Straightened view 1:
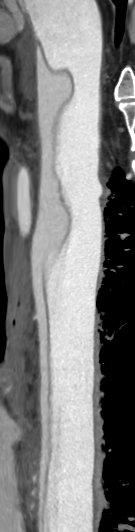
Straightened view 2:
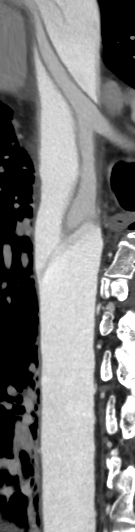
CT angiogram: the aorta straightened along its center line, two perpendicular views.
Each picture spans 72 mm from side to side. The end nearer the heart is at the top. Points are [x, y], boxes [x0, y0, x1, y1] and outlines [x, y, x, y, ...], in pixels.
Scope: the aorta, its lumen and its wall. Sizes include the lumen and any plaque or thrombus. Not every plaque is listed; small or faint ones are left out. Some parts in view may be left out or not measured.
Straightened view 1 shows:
Aorta from the ascending part to the descending thoracic part outline [31, 0, 94, 0, 101, 25, 97, 175, 103, 190, 94, 314, 101, 331, 96, 358, 102, 382, 95, 406, 103, 442, 100, 490, 106, 496, 96, 531, 39, 531, 43, 432, 36, 306, 42, 285, 33, 236, 42, 144, 38, 47, 26, 9]: dissection, up to about 36 mm wide on this picture. True lumen: [48, 509]; [52, 102]. False lumen: outline [31, 0, 94, 0, 97, 6, 101, 25, 99, 217, 72, 217, 70, 202, 60, 192, 63, 176, 53, 173, 61, 129, 58, 121, 73, 95, 74, 81, 65, 67, 49, 67, 49, 56, 26, 9]; outline [71, 219, 101, 220, 91, 357, 92, 531, 59, 531, 60, 477, 51, 475, 50, 466, 57, 458, 57, 444, 49, 440, 49, 428, 61, 417, 53, 416, 50, 405, 48, 286, 55, 264, 53, 254, 61, 252]. Non-calcified plaque or thrombus: outline [95, 326, 99, 328, 96, 358, 100, 364, 98, 366, 101, 382, 97, 385, 98, 398, 94, 403, 91, 396]; outline [94, 406, 100, 420, 103, 472, 100, 490, 104, 495, 104, 505, 98, 512, 100, 517, 95, 530, 92, 525].
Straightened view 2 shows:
Aorta from the ascending part to the descending thoracic part outline [28, 0, 95, 0, 99, 19, 99, 99, 92, 115, 95, 216, 103, 242, 91, 346, 95, 531, 33, 531, 43, 523, 35, 463, 42, 456, 35, 371, 42, 356, 34, 242, 42, 180, 38, 40]: dissected, with a true and a false lumen, up to about 36 mm wide on this picture. True lumen: [82, 208]. False lumen: [68, 377]; [73, 29]. Non-calcified plaque or thrombus: [38, 462]; [40, 527].
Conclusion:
Dissection of the ascending aorta, aortic arch and descending aorta. Stanford type A dissection, since it involves the ascending aorta.